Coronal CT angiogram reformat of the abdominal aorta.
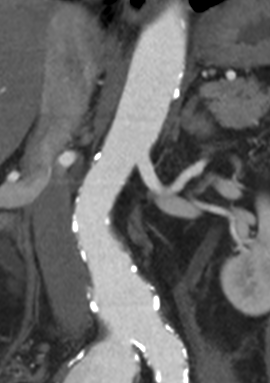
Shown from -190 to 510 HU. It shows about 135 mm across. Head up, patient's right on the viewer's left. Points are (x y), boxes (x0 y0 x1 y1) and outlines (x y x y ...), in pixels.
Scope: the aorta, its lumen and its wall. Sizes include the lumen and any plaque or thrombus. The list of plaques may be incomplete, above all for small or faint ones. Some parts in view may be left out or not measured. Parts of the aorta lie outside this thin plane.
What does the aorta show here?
Aorta from the descending thoracic part to the abdominal part outline (171 4 178 4 181 15 188 19 184 30 184 71 179 97 169 103 148 157 141 166 130 170 114 201 76 203 79 187 95 155 102 150 114 121 138 40 145 27): no aneurysm, dissection or stenosis, up to about 27 mm wide on this picture. Wall calcification: (78 200); (97 156); (176 93); (180 75).
Abdominal aorta outline (75 202 113 202 110 218 121 234 117 241 128 248 138 275 157 289 160 311 165 312 166 322 179 335 185 351 83 350 106 337 97 331 102 322 86 296 90 272 79 258 71 230): aneurysmal, greatest width here about 31 mm. Non-calcified plaque or thrombus: (89 283); (102 330); (117 235). Wall calcification: (75 227); (83 254); (93 306); (142 348); (156 305); (167 327).